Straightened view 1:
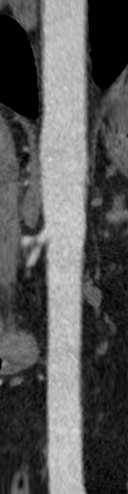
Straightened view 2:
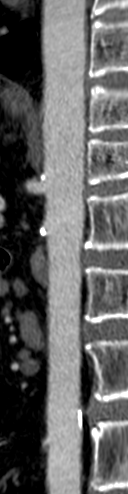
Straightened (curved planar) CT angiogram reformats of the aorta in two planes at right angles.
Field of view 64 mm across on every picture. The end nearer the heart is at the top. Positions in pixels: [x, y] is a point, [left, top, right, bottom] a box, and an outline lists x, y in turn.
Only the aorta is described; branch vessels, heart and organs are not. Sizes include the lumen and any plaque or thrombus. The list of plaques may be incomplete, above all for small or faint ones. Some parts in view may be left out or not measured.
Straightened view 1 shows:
Aorta from the descending thoracic part to the abdominal part outline [45, 0, 83, 1, 81, 57, 85, 167, 81, 195, 84, 227, 78, 264, 76, 365, 83, 493, 51, 493, 50, 490, 48, 367, 51, 298, 41, 159, 46, 112]: no aneurysm, dissection or stenosis, up to about 22 mm wide on this picture.
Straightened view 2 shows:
Aorta from the descending thoracic part to the abdominal part outline [45, 0, 84, 0, 83, 207, 77, 261, 80, 274, 77, 408, 82, 413, 78, 444, 79, 493, 51, 493, 48, 480, 51, 260, 49, 236, 42, 231, 48, 200, 41, 180, 47, 151, 44, 143, 47, 87]: single lumen, without aneurysm or stenosis, up to about 20 mm wide on this picture. Calcified plaque: [42, 231]; [43, 177]; [79, 415].
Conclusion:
No aneurysm, dissection or stenosis here. Atherosclerosis, with calcified plaque.